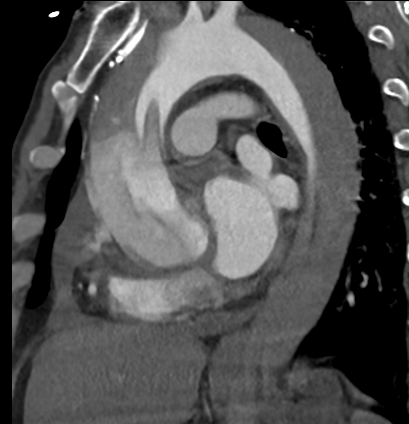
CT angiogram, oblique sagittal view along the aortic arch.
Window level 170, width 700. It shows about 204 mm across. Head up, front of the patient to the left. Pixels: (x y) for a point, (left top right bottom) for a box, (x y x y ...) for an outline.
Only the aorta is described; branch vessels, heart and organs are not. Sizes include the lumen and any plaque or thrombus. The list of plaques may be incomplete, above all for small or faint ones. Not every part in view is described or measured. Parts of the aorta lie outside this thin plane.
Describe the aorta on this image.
Aorta from the ascending part to the descending thoracic part: (92 5 359 386)
- finding: dissection, with two lumens
- size: up to about 36 mm wide on this picture
- true lumen: outline (233 6 234 24 281 65 300 97 313 170 270 96 238 72 208 76 185 90 167 114 162 138 156 130 156 144 92 145 120 130 135 132 138 93 158 65 166 33 186 16 201 14 205 23)
- false lumen: (128 81); (208 80); (305 277)
The ascending aorta is involved: Stanford type A.